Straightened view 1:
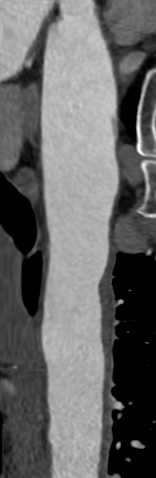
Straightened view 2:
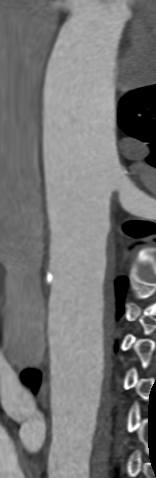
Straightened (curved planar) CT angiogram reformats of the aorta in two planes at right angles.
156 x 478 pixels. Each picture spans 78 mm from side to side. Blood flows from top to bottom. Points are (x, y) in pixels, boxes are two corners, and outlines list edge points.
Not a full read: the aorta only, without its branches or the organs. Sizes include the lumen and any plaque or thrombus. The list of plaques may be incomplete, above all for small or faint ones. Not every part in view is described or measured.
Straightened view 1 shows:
Aorta from the ascending part to the descending thoracic part: (39, 0)-(119, 477)
- finding: mild dilatation in the arch and in the descending part
- size: up to about 38 mm wide on this picture
- non-calcified wall material: (49, 454); outline (110, 246) (114, 252) (110, 277) (113, 319) (109, 326) (111, 375) (107, 384) (108, 411) (105, 413) (111, 418) (111, 439) (105, 460) (106, 475) (98, 477) (105, 377) (98, 285)
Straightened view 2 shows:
Aorta from the ascending part to the descending thoracic part: (39, 0)-(131, 477)
- finding: wider than usual in the arch and in the descending part
- size: up to about 37 mm wide on this picture
- non-calcified wall material: (46, 289); (97, 462)
Conclusion:
Mild dilatation of the aortic arch and descending thoracic aorta. Atherosclerosis, with non-calcified plaque or thrombus.